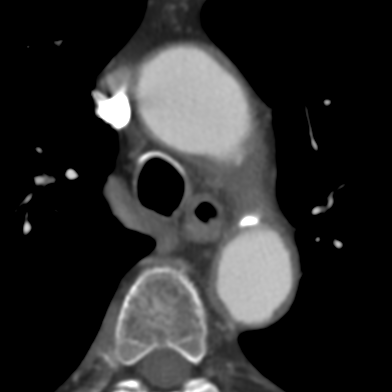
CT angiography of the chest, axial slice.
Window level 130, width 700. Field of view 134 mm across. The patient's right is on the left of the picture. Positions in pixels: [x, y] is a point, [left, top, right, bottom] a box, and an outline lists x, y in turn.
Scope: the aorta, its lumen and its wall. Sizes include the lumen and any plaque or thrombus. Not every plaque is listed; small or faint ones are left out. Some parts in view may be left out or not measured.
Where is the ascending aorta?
[137, 48, 247, 157].
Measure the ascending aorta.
About 32 mm wide, cut at a slant.
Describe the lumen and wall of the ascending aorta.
Patent lumen: about 280 HU.
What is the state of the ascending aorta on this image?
Single lumen, without dissection or stenosis; this cut does not show the true width.
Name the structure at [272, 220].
Non-calcified plaque or thrombus in the descending thoracic aorta.
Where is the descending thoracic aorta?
[211, 201, 298, 328].
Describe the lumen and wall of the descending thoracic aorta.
Patent lumen: [254, 274], near 300 HU. Non-calcified plaque or thrombus: [223, 309], on the right posterior side; [232, 231], on the right anterior side; [272, 220], along the left anterior wall. Calcified plaque: [248, 220], along the anterior wall.
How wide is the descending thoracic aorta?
Short axis about 29 mm (oblique cut).
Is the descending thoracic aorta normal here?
No aneurysm, dissection or stenosis.